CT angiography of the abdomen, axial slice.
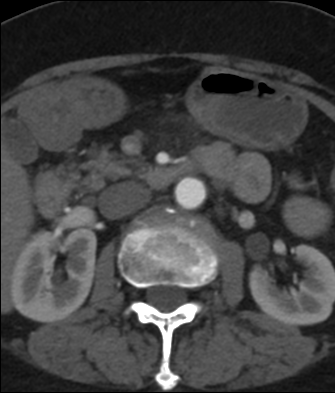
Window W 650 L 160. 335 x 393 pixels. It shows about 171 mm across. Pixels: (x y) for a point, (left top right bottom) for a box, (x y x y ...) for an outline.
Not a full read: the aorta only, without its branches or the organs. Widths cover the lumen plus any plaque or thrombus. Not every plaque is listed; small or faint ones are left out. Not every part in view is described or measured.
Aorta:
Abdominal aorta (176 178 205 207): no aneurysm, dissection or stenosis, diameter about 16 mm.
Summary:
No aneurysm, dissection or stenosis here.